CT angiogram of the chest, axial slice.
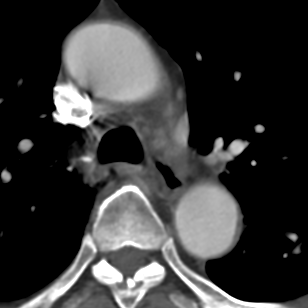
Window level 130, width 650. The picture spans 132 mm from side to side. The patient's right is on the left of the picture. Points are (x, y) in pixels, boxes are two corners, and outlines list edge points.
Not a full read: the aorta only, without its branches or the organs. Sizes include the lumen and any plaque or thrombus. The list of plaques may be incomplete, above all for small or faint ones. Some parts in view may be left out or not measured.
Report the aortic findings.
Ascending aorta: outline (93, 24) (122, 27) (143, 43) (153, 59) (157, 74) (156, 87) (148, 95) (131, 101) (112, 100) (100, 95) (93, 87) (82, 84) (69, 71) (66, 65) (69, 41) (83, 27)
- finding: single lumen, without aneurysm or stenosis
- size: short axis about 30 mm (oblique cut)
Descending aorta: outline (196, 187) (217, 187) (229, 196) (235, 206) (235, 227) (231, 242) (215, 255) (200, 256) (188, 250) (175, 223) (175, 211) (180, 201)
- finding: single lumen, without aneurysm or stenosis
- size: measuring 30 by 26 mm